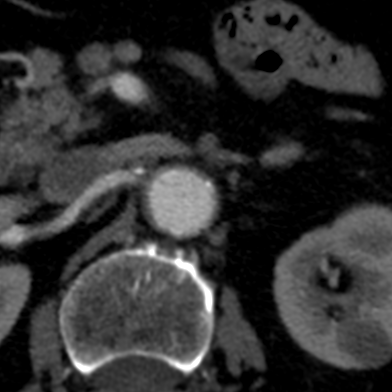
Transverse CT angiogram image through the abdomen.
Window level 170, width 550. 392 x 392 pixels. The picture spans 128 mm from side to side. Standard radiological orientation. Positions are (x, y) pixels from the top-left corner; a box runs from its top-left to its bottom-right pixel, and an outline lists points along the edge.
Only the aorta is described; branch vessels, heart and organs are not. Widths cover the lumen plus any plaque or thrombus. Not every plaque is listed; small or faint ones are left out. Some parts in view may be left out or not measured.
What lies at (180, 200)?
Lumen of the abdominal aorta.
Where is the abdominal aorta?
(144, 162)-(221, 237).
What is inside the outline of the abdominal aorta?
Lumen: outline (167, 170) (192, 172) (206, 187) (213, 187) (209, 218) (196, 231) (179, 233) (161, 227) (152, 213) (150, 185), about 250 HU. Non-calcified plaque or thrombus: outline (173, 162) (200, 164) (212, 177) (172, 169), on the anterior side; outline (215, 186) (221, 189) (221, 210) (217, 220) (207, 227), on the left side.
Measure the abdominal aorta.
Diameter about 26 mm.
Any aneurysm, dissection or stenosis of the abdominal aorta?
Mildly dilated; no dissection or stenosis.